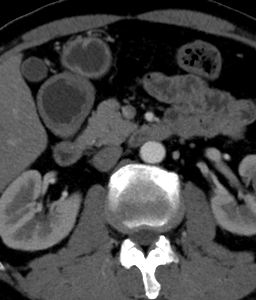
CT angiography of the abdomen, axial slice.
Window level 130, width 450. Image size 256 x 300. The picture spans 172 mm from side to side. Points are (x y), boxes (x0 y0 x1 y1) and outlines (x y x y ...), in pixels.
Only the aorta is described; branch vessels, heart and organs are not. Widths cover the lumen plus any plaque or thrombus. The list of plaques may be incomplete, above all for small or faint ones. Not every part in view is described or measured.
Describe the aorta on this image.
Abdominal aorta (141 142 163 162): single lumen, without aneurysm or stenosis, measuring 16 by 14 mm.